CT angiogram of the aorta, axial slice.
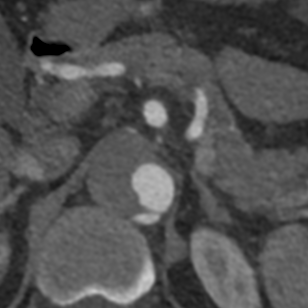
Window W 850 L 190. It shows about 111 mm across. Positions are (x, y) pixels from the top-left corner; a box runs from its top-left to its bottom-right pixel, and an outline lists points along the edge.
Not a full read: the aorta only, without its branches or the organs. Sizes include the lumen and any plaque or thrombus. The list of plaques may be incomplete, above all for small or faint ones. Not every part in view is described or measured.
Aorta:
Aorta (91, 137)-(173, 220): dissection, measuring 31 by 30 mm. True lumen: (153, 186), on the left side, about 340 HU. False lumen: (113, 177), about 60 HU.
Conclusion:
Dissection of the aorta.